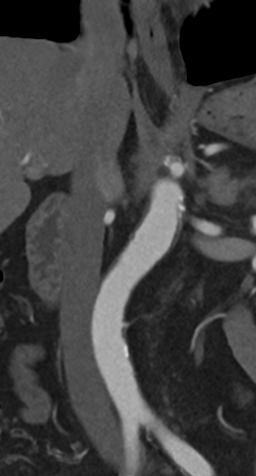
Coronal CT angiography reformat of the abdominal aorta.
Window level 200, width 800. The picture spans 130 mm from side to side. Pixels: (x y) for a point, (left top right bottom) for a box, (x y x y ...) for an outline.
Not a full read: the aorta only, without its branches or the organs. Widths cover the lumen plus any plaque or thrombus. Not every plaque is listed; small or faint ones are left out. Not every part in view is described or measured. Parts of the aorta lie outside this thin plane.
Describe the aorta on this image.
Abdominal aorta: outline (160 181 171 181 177 186 183 195 183 206 165 251 129 288 122 307 126 359 143 408 151 418 148 422 138 422 136 426 124 426 97 360 93 316 102 285 143 224)
- finding: no aneurysm, dissection or stenosis
- size: only partly in this plane
- wall calcification: (125 349)